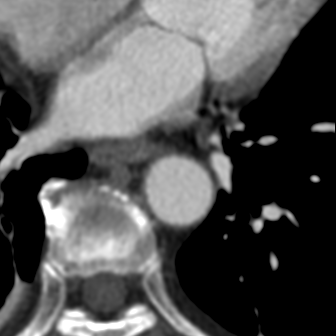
CT angiogram of the chest, axial slice.
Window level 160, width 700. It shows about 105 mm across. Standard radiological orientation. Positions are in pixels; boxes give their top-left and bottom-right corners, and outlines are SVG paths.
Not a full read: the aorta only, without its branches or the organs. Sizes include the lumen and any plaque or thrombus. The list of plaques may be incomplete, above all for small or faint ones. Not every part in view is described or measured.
Findings:
Descending aorta outline M164 160H185L205 174L209 199L194 219L170 221L161 217L152 205L148 180Z: no aneurysm, dissection or stenosis, 20 x 19 mm.
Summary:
No aneurysm, dissection or stenosis here.